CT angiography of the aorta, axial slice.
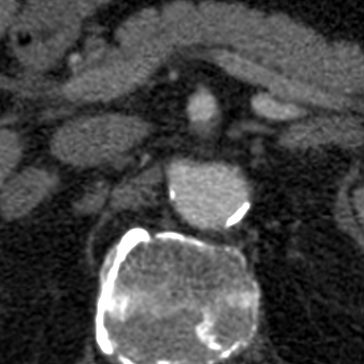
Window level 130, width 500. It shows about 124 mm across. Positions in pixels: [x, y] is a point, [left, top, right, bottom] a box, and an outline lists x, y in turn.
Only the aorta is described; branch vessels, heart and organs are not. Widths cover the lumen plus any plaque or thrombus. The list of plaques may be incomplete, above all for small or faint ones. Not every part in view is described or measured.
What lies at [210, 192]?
Contrast-filled lumen of the aorta.
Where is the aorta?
[170, 166, 250, 228].
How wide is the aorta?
Short axis about 21 mm (oblique cut).
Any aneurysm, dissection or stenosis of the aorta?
Single lumen, without aneurysm or stenosis.
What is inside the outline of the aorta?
Contrast-filled lumen: about 190 HU. Wall calcification: [172, 194], on the right side; [240, 212], along the left posterior wall.